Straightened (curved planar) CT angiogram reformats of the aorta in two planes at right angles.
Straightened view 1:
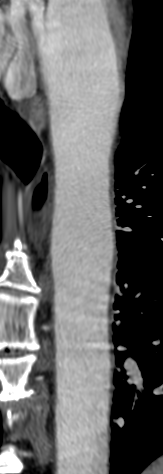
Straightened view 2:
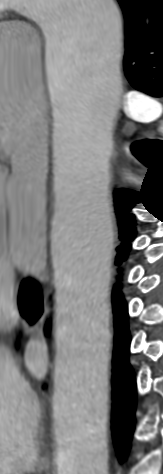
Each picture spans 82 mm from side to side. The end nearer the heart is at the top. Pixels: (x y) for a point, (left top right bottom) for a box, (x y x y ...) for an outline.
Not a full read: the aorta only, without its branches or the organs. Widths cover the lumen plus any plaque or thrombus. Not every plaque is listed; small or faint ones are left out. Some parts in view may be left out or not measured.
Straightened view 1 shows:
[{"segment": "aorta from the ascending part to the descending thoracic part", "location": "(39 0 125 473)", "finding": "wider than usual in the ascending part and in the descending part", "size": "up to about 40 mm wide on this picture", "non-calcified plaque or thrombus": "outline (107 0 115 0 114 2 118 3 122 12 121 24 125 31 121 50 118 49 117 40 111 31), near 110 HU"}]
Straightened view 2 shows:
[{"segment": "aorta from the ascending part to the descending thoracic part", "location": "(23 0 122 473)", "finding": "mildly dilated in the descending part"}]
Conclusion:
Mild dilatation of the proximal ascending aorta and descending aorta. Atherosclerosis, with non-calcified plaque or thrombus.